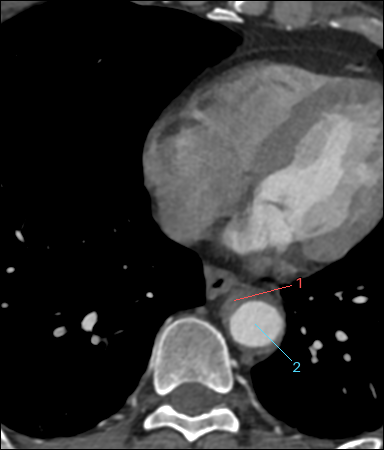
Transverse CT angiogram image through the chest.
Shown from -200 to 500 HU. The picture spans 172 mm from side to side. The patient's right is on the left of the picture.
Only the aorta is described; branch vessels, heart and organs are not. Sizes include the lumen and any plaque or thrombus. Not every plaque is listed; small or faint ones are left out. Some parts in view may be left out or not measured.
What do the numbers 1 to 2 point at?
1. Wall thickening in the descending aorta.
2. Contrast-filled lumen of the descending aorta.
Non-enhancing wall thickening of the descending aorta.